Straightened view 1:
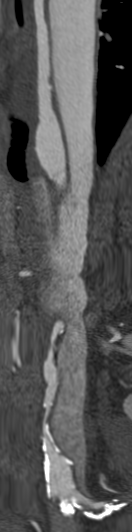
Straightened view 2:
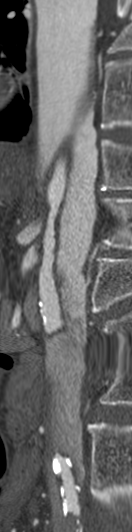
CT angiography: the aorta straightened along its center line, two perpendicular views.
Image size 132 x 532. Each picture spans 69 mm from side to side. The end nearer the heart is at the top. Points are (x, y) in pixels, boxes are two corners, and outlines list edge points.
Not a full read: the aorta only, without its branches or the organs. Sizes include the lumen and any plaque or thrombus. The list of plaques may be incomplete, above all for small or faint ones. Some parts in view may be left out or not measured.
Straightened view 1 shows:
Aorta from the descending thoracic part to the abdominal part (33, 0)-(100, 531): dissection, with two lumens, greatest width here about 31 mm. True lumen: outline (33, 0) (43, 0) (44, 6) (43, 22) (46, 28) (44, 38) (50, 57) (49, 81) (52, 109) (59, 122) (66, 157) (66, 184) (63, 191) (59, 187) (55, 188) (56, 184) (43, 170) (35, 151) (35, 130) (39, 119) (36, 16); outline (47, 356) (52, 357) (58, 366) (58, 379) (54, 398) (50, 403) (47, 424) (44, 425) (43, 408) (47, 405) (44, 403) (47, 384) (43, 375) (43, 364); outline (43, 430) (52, 437) (50, 441) (55, 443) (54, 449) (63, 453) (64, 463) (67, 465) (65, 470) (69, 474) (64, 494) (54, 498) (50, 497) (52, 490) (49, 483) (51, 468) (54, 465) (52, 463) (53, 456) (50, 452) (50, 442) (42, 436). False lumen: (60, 517); (72, 41); outline (70, 473) (74, 476) (74, 483) (71, 487) (87, 498) (84, 504) (78, 504) (74, 496) (68, 499) (64, 497) (65, 491) (68, 489) (67, 486) (70, 484). Wall calcification: (46, 470); (50, 353); (57, 450); (68, 461); (70, 508).
Summary:
Dissection of the descending thoracic aorta and abdominal aorta. Calcified plaque.